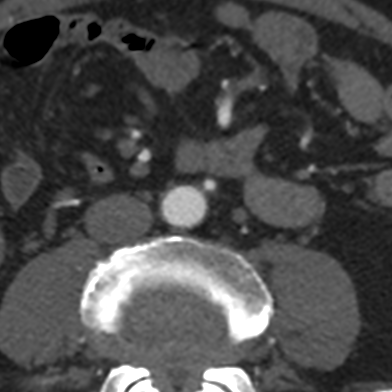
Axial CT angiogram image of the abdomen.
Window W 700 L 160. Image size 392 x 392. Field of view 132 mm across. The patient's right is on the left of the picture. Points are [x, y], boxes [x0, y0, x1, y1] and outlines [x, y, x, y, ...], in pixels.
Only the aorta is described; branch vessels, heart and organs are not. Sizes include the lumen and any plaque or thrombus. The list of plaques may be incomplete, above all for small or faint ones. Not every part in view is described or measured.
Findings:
Abdominal aorta outline [176, 188, 191, 188, 203, 198, 203, 214, 195, 222, 174, 224, 164, 214, 164, 200]: no aneurysm, dissection or stenosis, 14 x 12 mm.
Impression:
No aneurysm, dissection or stenosis here.